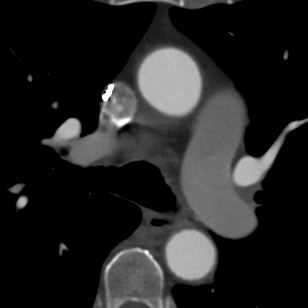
Axial CT image of the chest.
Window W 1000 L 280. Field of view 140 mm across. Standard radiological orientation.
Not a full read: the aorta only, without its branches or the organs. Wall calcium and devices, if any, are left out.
Aortic parts shown: ascending aorta and descending thoracic aorta.
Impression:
Contrast-enhanced, arterial phase. The aortic blood measures about 490 HU. No aneurysm or dissection.